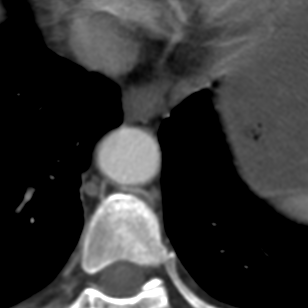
Axial CT angiogram image of the chest.
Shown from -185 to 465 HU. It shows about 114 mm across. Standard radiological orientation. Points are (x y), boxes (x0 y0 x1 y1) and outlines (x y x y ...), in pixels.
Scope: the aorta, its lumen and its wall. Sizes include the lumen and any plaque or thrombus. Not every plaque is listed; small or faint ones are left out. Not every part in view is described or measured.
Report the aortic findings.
Descending aorta outline (121 128 134 128 147 133 158 150 156 172 138 190 127 190 99 166 101 144): single lumen, without aneurysm or stenosis, about 22 mm across.